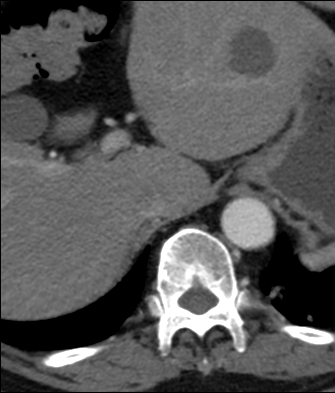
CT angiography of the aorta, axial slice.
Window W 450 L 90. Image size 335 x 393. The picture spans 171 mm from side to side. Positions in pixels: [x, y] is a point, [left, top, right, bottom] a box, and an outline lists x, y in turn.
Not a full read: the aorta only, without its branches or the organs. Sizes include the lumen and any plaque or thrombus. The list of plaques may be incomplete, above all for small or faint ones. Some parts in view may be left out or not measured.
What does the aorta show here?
Aorta outline [239, 199, 252, 199, 266, 208, 271, 220, 271, 235, 262, 243, 243, 247, 235, 243, 225, 232, 224, 212]: single lumen, without aneurysm or stenosis, measuring 26 by 24 mm. Lumen: about 180 HU.